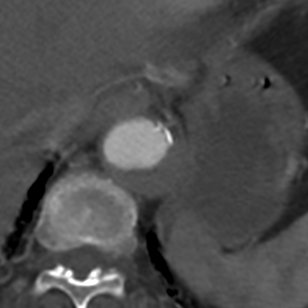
Axial CT angiogram image of the aorta.
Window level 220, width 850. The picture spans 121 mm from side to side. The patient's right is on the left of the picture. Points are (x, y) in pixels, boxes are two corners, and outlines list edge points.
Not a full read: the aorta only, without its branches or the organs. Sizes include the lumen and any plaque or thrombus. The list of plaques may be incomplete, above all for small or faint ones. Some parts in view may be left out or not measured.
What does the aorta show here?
Aorta: (103, 117)-(173, 191)
- finding: dissected, with a true and a false lumen
- size: measuring 30 by 28 mm
- true lumen: (134, 142), on the right anterior side
- false lumen: outline (171, 146) (172, 173) (156, 189) (134, 191) (124, 186) (113, 173) (112, 163) (122, 168) (151, 166), on the posterior side, about 60 HU